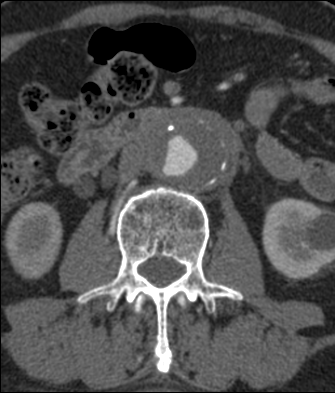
Axial CT angiography image of the abdomen.
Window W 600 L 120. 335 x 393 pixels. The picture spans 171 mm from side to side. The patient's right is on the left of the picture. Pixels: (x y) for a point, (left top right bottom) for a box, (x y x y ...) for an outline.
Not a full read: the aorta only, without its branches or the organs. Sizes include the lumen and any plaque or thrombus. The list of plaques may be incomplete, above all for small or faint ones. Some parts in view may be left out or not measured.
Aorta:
Abdominal aorta (157 123 226 189): aneurysmal dilatation, diameter about 35 mm. Lumen: outline (176 136 180 136 190 145 195 152 195 159 184 172 167 175 164 172 164 166 168 156 169 142), on the right side, about 230 HU. Non-calcified plaque or thrombus: (207 149). Calcified plaque: (170 128), along the right anterior wall.
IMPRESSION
Aneurysm of the abdominal aorta. Calcified and non-calcified wall material.